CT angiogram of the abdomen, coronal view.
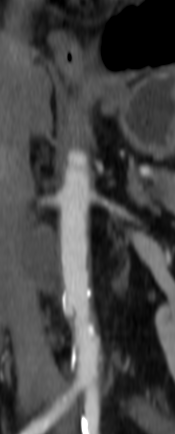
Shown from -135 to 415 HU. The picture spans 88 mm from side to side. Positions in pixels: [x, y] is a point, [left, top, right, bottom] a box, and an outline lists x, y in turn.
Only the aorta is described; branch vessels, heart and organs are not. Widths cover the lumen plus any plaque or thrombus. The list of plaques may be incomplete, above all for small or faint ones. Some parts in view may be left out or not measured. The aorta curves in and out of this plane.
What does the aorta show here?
Abdominal aorta outline [72, 148, 85, 154, 90, 188, 85, 255, 92, 257, 90, 284, 101, 339, 97, 342, 105, 351, 98, 382, 101, 397, 55, 397, 62, 394, 61, 383, 74, 382, 72, 325, 62, 312, 58, 275, 62, 206, 55, 197, 65, 184]: single lumen, without aneurysm or stenosis, up to about 16 mm wide on this picture. Contrast-filled lumen: outline [72, 148, 85, 154, 90, 188, 85, 211, 85, 267, 88, 272, 85, 295, 91, 321, 88, 333, 97, 341, 96, 397, 86, 396, 85, 385, 74, 387, 79, 365, 76, 310, 66, 310, 62, 206, 55, 197, 65, 184]. Non-calcified wall material: outline [62, 383, 72, 383, 73, 391, 84, 386, 85, 396, 62, 395, 60, 392]; [92, 316]; outline [99, 347, 104, 351, 100, 373, 102, 379, 98, 382, 101, 384, 100, 387, 95, 382]. Wall calcification: [73, 358]; [88, 293]; [90, 329].